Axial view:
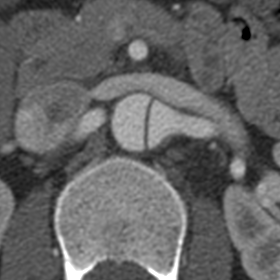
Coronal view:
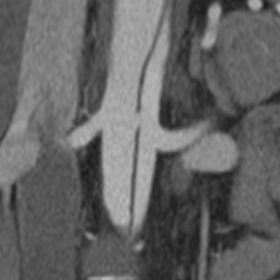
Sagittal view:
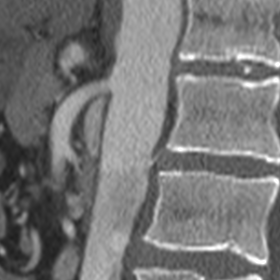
Enlarged CT angiography views of one spot on the aorta in three planes.
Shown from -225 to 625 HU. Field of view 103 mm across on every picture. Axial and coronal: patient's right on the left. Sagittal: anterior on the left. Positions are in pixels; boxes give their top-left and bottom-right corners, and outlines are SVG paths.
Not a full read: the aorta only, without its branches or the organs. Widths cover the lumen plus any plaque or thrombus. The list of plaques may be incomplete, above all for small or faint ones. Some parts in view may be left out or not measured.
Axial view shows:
Abdominal aorta x1=107 y1=95 x2=188 y2=149: dissected, with a true and a false lumen, 28 x 19 mm. True lumen: (x=162, y=126), along the left wall. False lumen: outline M129 95H147L150 98L144 108L140 149H126L112 130L116 107Z, on the right side, about 330 HU.
IMPRESSION
Dissection of the abdominal aorta.